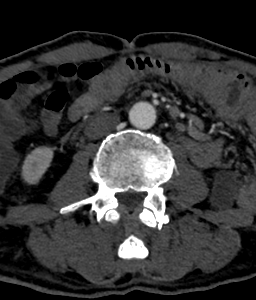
CT angiography of the abdomen, axial slice.
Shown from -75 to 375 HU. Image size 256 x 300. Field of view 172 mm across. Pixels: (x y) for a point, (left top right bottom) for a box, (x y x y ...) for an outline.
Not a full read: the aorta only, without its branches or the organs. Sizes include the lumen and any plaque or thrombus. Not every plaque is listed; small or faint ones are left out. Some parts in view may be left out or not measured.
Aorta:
Abdominal aorta outline (139 102 150 104 155 111 154 122 148 128 141 128 130 120 129 112 133 106): no aneurysm, dissection or stenosis, about 18 mm across. Contrast-filled lumen: near 220 HU.
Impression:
No aneurysm, dissection or stenosis here.